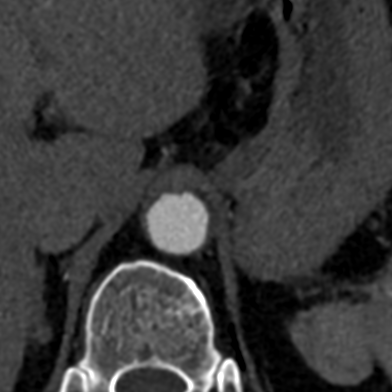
CT angiography of the aorta, axial slice.
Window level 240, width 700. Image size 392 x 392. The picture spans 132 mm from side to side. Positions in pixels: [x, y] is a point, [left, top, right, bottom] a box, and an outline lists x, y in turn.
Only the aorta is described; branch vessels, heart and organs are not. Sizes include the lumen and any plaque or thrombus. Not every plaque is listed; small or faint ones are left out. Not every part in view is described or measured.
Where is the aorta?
Outline [164, 194, 193, 194, 204, 205, 204, 240, 190, 252, 168, 252, 152, 242, 148, 212].
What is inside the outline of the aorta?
Lumen: near 330 HU.
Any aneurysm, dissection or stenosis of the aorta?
Single lumen, without aneurysm or stenosis.
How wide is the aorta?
21 x 20 mm.